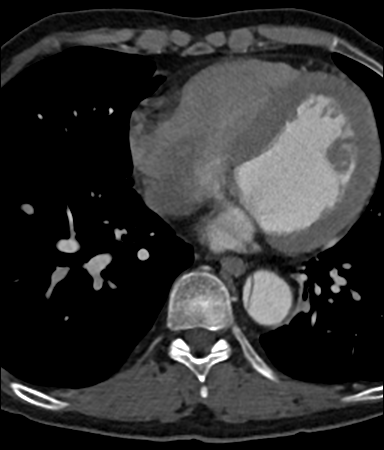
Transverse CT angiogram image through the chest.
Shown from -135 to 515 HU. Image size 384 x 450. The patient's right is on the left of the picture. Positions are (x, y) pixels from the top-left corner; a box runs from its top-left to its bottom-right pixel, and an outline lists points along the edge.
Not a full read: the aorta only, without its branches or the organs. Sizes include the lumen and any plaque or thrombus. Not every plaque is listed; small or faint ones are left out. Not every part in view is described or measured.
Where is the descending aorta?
(240, 270)-(291, 327).
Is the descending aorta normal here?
Dissected, with a true and a false lumen.
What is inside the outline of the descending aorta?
True lumen: outline (249, 276) (251, 278) (248, 291) (244, 294) (243, 287), on the right anterior side. False lumen: (268, 301), near 300 HU.